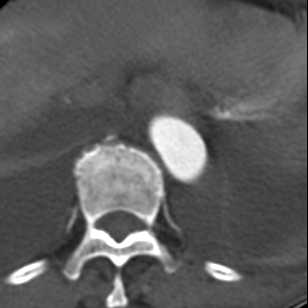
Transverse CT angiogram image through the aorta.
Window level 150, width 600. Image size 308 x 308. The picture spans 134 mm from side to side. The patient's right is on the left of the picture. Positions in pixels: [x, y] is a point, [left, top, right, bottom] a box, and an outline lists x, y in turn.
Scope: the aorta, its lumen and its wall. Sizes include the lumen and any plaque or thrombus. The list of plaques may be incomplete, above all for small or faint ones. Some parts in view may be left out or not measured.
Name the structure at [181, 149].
Contrast-filled lumen of the aorta.
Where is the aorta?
[152, 119, 205, 179].
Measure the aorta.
Short axis about 19 mm (oblique cut).
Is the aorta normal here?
Not aneurysmal, dissected or narrowed.
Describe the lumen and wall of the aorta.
Contrast-filled lumen: about 390 HU.